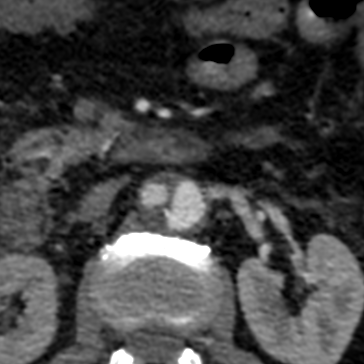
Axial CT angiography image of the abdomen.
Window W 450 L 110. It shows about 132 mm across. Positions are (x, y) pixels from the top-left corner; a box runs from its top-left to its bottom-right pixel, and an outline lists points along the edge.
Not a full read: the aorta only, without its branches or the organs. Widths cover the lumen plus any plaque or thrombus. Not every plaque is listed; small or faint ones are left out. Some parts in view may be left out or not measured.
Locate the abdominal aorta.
Outline (161, 174) (182, 174) (203, 193) (203, 214) (196, 225) (182, 235) (161, 235) (151, 229) (141, 215) (141, 192).
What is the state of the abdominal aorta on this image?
Dissection.
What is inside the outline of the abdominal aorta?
True lumen: outline (185, 181) (192, 182) (200, 190) (203, 214) (190, 227) (171, 229) (166, 215) (173, 208) (175, 189), along the left wall, near 210 HU. False lumen: outline (149, 184) (162, 186) (166, 191) (166, 199) (151, 207) (143, 203) (141, 195), on the right anterior side, near 180 HU. Non-calcified plaque or thrombus: outline (161, 174) (182, 174) (186, 177) (174, 189) (172, 208) (162, 210) (166, 225) (173, 231) (171, 235) (157, 233) (141, 215) (143, 205) (151, 208) (167, 199) (165, 186) (154, 181), on the right side, about 30 HU.
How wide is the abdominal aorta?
23 x 22 mm.